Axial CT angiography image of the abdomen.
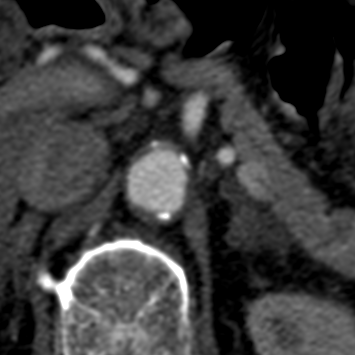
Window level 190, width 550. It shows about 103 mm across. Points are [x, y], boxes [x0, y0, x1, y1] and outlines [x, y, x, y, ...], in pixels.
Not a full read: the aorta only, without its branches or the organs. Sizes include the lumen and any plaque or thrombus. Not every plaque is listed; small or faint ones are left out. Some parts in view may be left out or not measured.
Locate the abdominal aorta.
[128, 144, 191, 221].
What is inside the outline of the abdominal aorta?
Lumen: outline [158, 149, 172, 151, 184, 170, 184, 193, 177, 209, 152, 210, 130, 198, 132, 165]. Non-calcified wall material: [146, 213], on the right posterior side, near 70 HU. Wall calcification: [165, 215], on the posterior side; [183, 159], on the left anterior side.
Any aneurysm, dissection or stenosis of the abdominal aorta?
Not aneurysmal, dissected or narrowed.
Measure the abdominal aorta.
Measuring 23 by 19 mm.